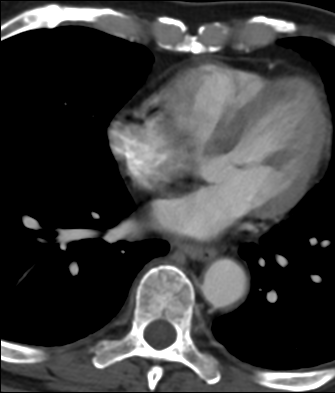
Transverse CT angiography image through the chest.
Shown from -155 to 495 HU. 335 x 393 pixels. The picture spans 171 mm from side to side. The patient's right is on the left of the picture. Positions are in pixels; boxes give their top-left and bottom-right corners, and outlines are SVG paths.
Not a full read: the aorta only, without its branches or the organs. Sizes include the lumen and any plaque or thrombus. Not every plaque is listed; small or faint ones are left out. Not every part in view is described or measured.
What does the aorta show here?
Descending thoracic aorta x1=202 y1=259 x2=248 y2=306: single lumen, without aneurysm or stenosis, about 24 mm across. Non-calcified wall material: (x=246, y=287), on the left posterior side.